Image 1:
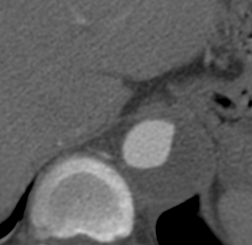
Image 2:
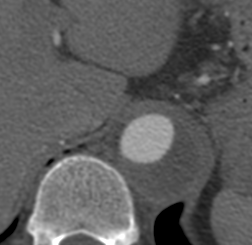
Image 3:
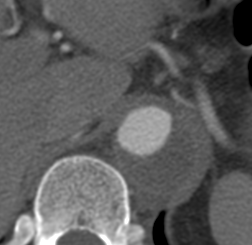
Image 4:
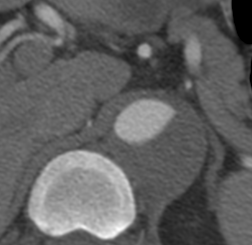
Axial CT angiography series of the aorta from top to bottom.
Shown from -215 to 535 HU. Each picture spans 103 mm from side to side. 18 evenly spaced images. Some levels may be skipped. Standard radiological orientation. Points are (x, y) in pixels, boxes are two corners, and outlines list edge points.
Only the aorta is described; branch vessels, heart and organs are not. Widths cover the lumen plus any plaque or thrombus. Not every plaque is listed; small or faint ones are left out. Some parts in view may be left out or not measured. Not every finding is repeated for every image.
Image 4. Aorta (112, 99)-(193, 180): dissected segment, 34 x 33 mm. True lumen: (141, 120), on the right anterior side. Non-calcified wall material: (160, 154), on the left posterior side.
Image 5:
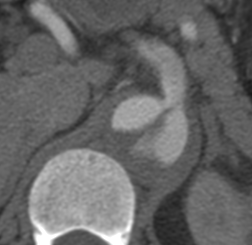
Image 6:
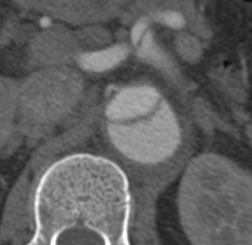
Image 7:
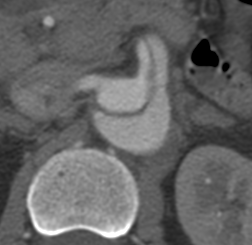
Image 5. Aorta (112, 92)-(188, 172): dissected, with a true and a false lumen, about 32 mm across. True lumen: (134, 113), on the right anterior side. False lumen: (170, 144), on the left side, about 230 HU. Non-calcified wall material: (127, 143), along the right posterior wall.
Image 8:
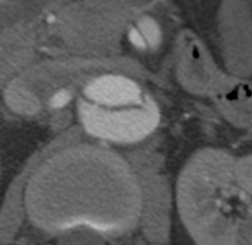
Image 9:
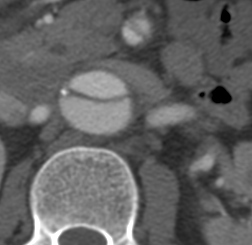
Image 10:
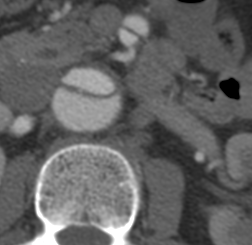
Image 8. Abdominal aorta (81, 76)-(157, 140): dissection, about 26 mm wide, cut at a slant. True lumen: (112, 90), on the anterior side. False lumen: (124, 125), along the posterior wall, near 250 HU.
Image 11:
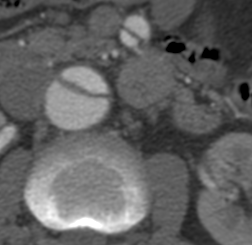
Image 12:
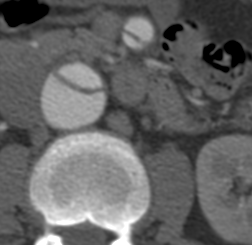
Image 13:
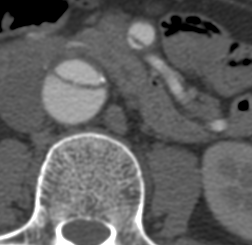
Image 12. Abdominal aorta (41, 64)-(103, 127): dissected, with a true and a false lumen, 27 x 25 mm. True lumen: (81, 75), on the anterior side. False lumen: (65, 107), on the posterior side, near 260 HU.
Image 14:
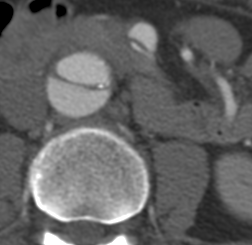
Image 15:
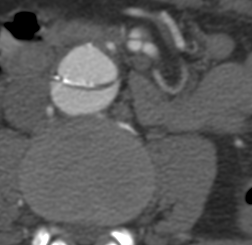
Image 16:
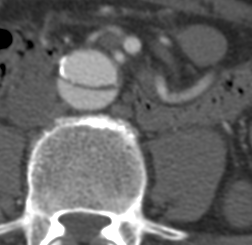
Image 15. Abdominal aorta (53, 43)-(116, 114): dissection, about 27 mm across. True lumen: (87, 62), along the anterior wall. False lumen: (76, 101), on the posterior side, near 270 HU.
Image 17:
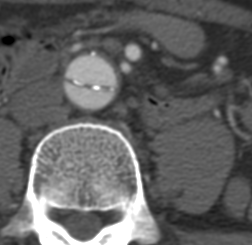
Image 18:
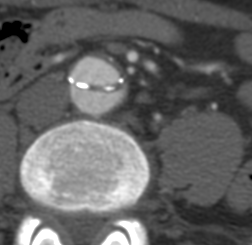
Image 17. Abdominal aorta (66, 53)-(116, 108): dissection, with two lumens, about 21 mm across. True lumen: (91, 69), on the anterior side. False lumen: (89, 99), on the posterior side, about 280 HU. Calcified plaque: (96, 87), along the left posterior wall.
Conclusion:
Dissection of the aorta, seen from images 1 to 18, widest on image 3 (short axis about 37 mm). Calcified plaque.